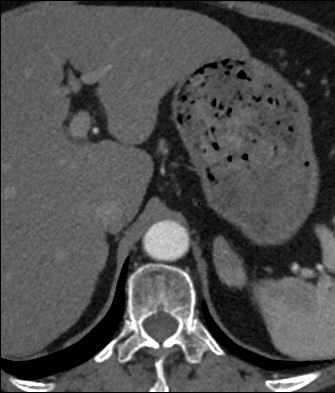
CT angiography of the aorta, axial slice.
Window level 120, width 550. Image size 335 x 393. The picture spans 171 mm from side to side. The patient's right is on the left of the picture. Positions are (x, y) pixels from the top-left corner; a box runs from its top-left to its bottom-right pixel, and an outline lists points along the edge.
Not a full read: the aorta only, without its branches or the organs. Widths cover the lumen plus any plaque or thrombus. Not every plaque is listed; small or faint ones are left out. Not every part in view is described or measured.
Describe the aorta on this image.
[{"segment": "aorta", "location": "(144, 220)-(188, 260)", "finding": "not aneurysmal, dissected or narrowed", "size": "23 x 21 mm", "patent lumen": "near 260 HU"}]